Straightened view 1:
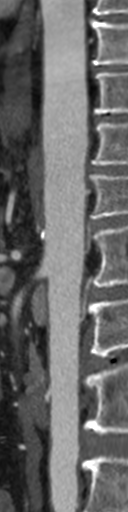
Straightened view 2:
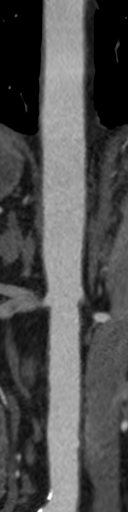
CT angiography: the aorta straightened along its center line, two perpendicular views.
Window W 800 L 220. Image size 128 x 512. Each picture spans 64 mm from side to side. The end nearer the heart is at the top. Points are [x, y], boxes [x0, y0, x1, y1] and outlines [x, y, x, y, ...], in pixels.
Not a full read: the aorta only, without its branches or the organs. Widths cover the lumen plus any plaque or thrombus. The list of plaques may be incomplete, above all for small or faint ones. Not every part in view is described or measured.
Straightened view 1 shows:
Aorta from the descending thoracic part to the abdominal part [40, 0, 86, 511]: single lumen, without aneurysm or stenosis, greatest width here about 20 mm. Wall calcification: [42, 235].
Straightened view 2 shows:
Aorta from the descending thoracic part to the abdominal part [38, 0, 83, 511]: no aneurysm, dissection or stenosis, greatest width here about 20 mm. Wall calcification: [40, 511]; [49, 497].
IMPRESSION
No aneurysm, dissection or stenosis here. Atherosclerosis, with aortic wall calcification.